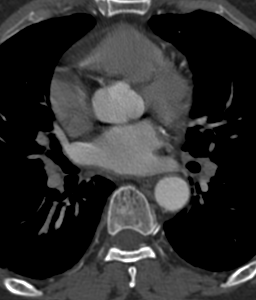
CT angiogram of the chest, axial slice.
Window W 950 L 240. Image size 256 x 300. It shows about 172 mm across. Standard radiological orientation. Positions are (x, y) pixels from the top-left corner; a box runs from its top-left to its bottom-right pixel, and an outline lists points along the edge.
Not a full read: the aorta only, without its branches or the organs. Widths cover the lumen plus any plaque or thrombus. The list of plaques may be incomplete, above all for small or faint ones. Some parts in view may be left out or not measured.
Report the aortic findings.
[{"segment": "descending thoracic aorta", "location": "(156, 178)-(187, 208)", "finding": "not aneurysmal, dissected or narrowed", "size": "about 21 mm across"}]